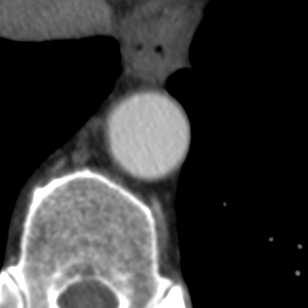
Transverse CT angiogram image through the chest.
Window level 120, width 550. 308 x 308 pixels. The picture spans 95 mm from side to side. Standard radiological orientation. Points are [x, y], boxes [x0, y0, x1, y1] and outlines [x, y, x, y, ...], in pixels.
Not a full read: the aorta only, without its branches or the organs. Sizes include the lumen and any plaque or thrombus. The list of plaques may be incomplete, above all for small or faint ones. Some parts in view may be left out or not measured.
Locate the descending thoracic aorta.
[110, 93, 187, 177].
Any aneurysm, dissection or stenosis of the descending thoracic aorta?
Not aneurysmal, dissected or narrowed.
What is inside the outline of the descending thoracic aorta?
Patent lumen: about 240 HU.
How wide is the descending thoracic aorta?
Diameter about 25 mm.